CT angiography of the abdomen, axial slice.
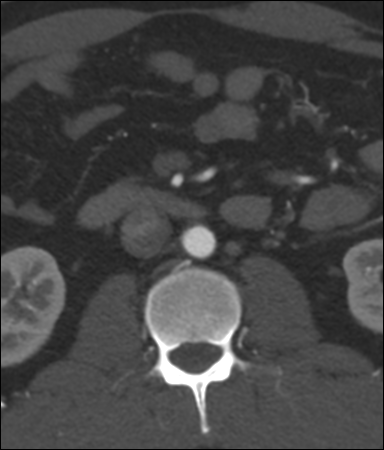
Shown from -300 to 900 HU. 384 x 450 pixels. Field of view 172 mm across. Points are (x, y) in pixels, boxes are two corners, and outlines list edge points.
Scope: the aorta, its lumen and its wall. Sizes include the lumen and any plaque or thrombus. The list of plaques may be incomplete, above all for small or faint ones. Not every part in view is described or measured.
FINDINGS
Abdominal aorta outline (193, 227) (205, 227) (215, 239) (213, 250) (204, 257) (189, 254) (183, 246) (183, 234): unremarkable, diameter about 14 mm.
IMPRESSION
Normal aorta here.